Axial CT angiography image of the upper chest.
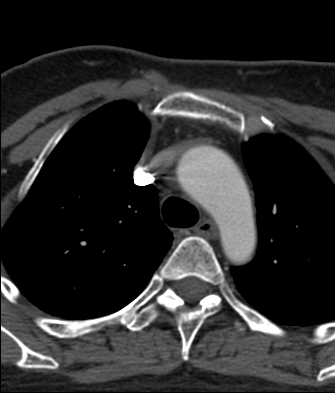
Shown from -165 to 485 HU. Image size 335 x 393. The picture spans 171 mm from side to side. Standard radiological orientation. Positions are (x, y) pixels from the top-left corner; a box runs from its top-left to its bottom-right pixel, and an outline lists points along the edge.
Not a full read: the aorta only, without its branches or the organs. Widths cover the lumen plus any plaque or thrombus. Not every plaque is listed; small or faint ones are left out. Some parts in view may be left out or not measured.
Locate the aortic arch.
Outline (196, 145) (209, 145) (228, 156) (243, 177) (251, 197) (254, 225) (254, 245) (248, 260) (232, 261) (225, 254) (216, 221) (190, 197) (177, 180) (179, 159) (188, 149).
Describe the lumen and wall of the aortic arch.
Patent lumen: about 260 HU.
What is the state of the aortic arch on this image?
Not aneurysm-sized on this cut, with no dissection or stenosis.
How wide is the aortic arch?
Seen along its length, about 27 mm in width.